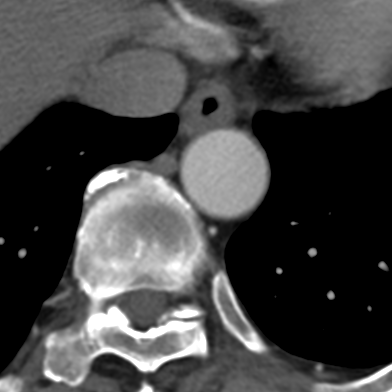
Transverse CT angiogram image through the chest.
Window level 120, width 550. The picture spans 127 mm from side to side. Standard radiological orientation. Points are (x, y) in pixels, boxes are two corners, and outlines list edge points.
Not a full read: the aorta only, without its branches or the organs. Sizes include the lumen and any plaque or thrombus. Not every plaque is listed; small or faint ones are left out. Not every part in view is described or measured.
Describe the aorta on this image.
Descending aorta outline (214, 131) (242, 133) (263, 157) (263, 189) (250, 206) (235, 215) (208, 213) (187, 192) (183, 181) (183, 162) (189, 148) (200, 137): no aneurysm, dissection or stenosis, 28 x 26 mm.